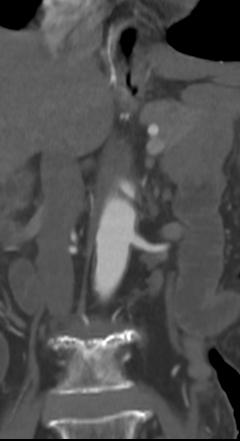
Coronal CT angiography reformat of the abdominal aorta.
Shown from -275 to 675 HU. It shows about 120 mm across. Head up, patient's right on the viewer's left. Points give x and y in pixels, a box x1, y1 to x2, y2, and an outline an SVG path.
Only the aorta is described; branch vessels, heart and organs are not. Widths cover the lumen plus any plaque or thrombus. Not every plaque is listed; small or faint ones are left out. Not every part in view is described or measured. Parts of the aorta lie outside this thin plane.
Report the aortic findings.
Abdominal aorta: x1=95 y1=180 x2=139 y2=297
- finding: single lumen, without aneurysm or stenosis
- size: cut off-center by this plane